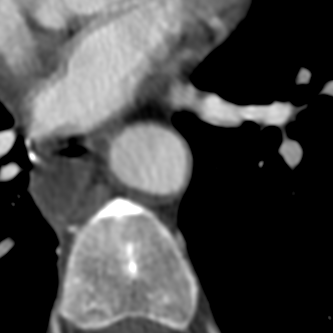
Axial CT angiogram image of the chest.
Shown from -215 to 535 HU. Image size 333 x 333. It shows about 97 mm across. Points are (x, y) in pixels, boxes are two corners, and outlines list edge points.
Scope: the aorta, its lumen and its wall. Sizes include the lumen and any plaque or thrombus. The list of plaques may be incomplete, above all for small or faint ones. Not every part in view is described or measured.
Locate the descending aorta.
(109, 126)-(186, 201).
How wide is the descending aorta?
Measuring 23 by 22 mm.
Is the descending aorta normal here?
Not aneurysmal, dissected or narrowed.
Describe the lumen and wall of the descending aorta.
Contrast-filled lumen: about 320 HU. Non-calcified wall material: outline (127, 184) (161, 195) (162, 199) (135, 198) (125, 191), on the posterior side.